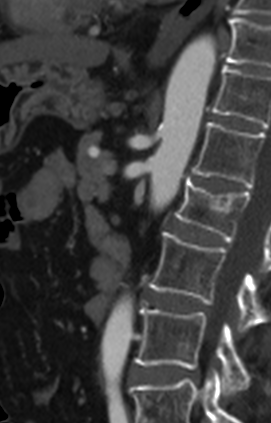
Sagittal CT angiography reformat of the abdominal aorta.
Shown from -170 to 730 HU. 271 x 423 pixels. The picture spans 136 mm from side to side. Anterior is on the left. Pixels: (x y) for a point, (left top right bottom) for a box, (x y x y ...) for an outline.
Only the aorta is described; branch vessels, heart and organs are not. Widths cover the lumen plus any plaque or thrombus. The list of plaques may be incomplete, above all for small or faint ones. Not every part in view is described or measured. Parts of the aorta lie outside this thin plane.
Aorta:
Aorta from the diaphragm to the abdominal part outline (200 40 209 40 214 59 193 144 182 168 181 176 178 178 174 194 167 202 155 204 154 183 148 158 158 151 163 141 159 125 164 119 167 90 174 70 187 48): not aneurysmal, dissected or narrowed, up to about 19 mm wide on this picture. Calcified plaque: (161 126).
Abdominal aorta (103 303 131 392): single lumen, without aneurysm or stenosis, greatest width here about 12 mm.
IMPRESSION
No aneurysm, dissection or stenosis here. Atherosclerosis, with calcified plaque.